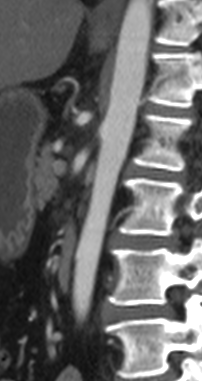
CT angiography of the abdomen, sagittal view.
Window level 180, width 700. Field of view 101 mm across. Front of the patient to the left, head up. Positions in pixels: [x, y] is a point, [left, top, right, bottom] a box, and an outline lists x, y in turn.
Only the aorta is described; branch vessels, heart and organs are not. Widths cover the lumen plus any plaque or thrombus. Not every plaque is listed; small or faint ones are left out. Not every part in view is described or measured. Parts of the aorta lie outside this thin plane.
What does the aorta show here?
Aorta from the descending thoracic part to the abdominal part outline [135, 0, 144, 0, 148, 21, 140, 92, 137, 96, 124, 154, 108, 198, 100, 247, 97, 251, 85, 307, 77, 307, 75, 291, 77, 281, 75, 279, 78, 267, 78, 248, 90, 215, 95, 179, 104, 148, 101, 131, 113, 97, 112, 88, 122, 29, 130, 6]: unremarkable, greatest width here about 14 mm.